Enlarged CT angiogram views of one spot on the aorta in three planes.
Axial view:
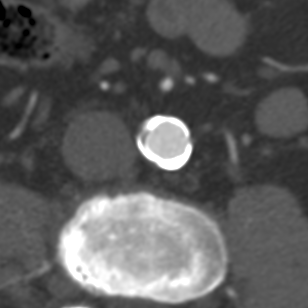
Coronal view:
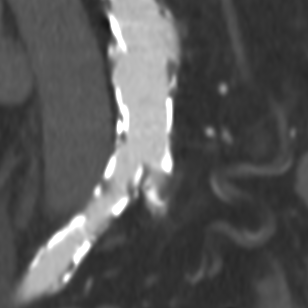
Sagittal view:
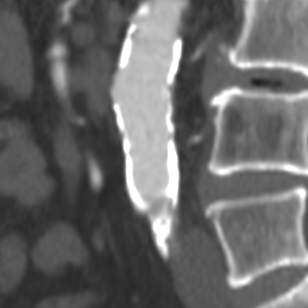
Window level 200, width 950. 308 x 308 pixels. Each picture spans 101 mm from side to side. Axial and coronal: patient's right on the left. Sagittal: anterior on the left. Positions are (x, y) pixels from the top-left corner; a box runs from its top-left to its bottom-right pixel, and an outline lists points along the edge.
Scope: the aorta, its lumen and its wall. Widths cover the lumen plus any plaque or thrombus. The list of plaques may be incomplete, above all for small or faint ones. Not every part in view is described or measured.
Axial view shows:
Abdominal aorta outline (152, 115) (174, 115) (187, 126) (191, 157) (180, 170) (158, 168) (136, 150) (141, 128): narrowed lumen (stenosis), diameter about 18 mm. Lumen: outline (165, 124) (178, 128) (187, 138) (185, 146) (176, 153) (159, 153) (151, 147) (148, 135), taking 35% of the vessel's area. Calcified plaque: (157, 120), on the anterior side; (169, 165), along the posterior wall.
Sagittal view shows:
Abdominal aorta outline (151, 0) (184, 0) (182, 12) (192, 15) (176, 26) (181, 55) (173, 80) (171, 115) (179, 161) (179, 192) (127, 193) (121, 146) (123, 133) (119, 131) (113, 108) (113, 77) (119, 69) (127, 30) (137, 19) (135, 11) (142, 2): luminal narrowing, greatest width here about 20 mm. Lumen: (147, 64). Calcified plaque: (126, 50); (129, 177); (172, 158).
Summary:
Stenosis of the abdominal aorta. Aortic wall calcification.